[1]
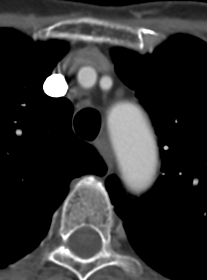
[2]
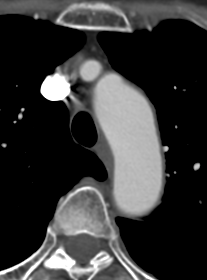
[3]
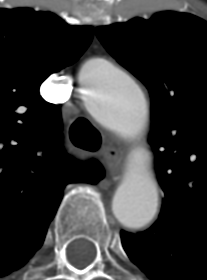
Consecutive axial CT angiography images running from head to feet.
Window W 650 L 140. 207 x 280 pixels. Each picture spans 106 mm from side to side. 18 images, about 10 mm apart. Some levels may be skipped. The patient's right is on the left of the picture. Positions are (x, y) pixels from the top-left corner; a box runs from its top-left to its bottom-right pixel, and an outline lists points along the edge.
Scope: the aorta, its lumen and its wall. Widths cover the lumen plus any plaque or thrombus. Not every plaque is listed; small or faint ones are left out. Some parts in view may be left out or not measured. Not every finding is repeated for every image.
Image 2. Aortic arch outline (93, 66) (99, 66) (103, 72) (117, 74) (147, 100) (152, 111) (160, 145) (162, 184) (157, 202) (142, 215) (124, 213) (117, 207) (113, 198) (114, 158) (109, 144) (94, 118) (93, 88) (96, 83) (85, 77) (85, 72): single lumen, without aneurysm or stenosis, cut lengthwise, about 28 mm wide.
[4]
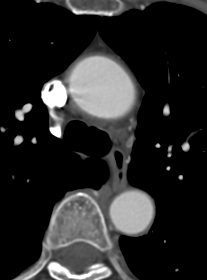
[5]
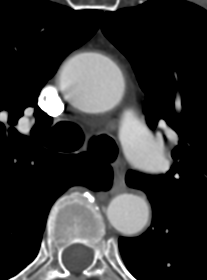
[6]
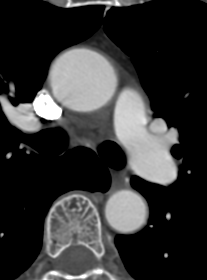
Image 6. Ascending aorta outline (74, 47) (85, 47) (96, 51) (105, 57) (117, 72) (114, 96) (106, 105) (93, 112) (78, 112) (68, 109) (54, 97) (49, 86) (51, 65) (59, 55): slightly wide (borderline), with no dissection or stenosis, diameter about 35 mm. Descending aorta outline (118, 190) (131, 190) (146, 203) (146, 221) (132, 232) (118, 232) (106, 220) (106, 201) (114, 191): single lumen, without aneurysm or stenosis, measuring 23 by 22 mm.
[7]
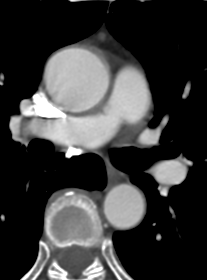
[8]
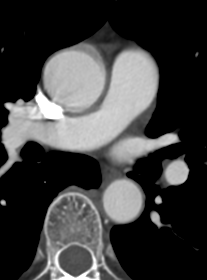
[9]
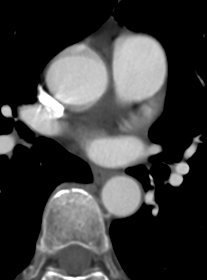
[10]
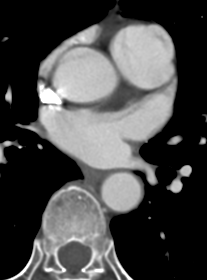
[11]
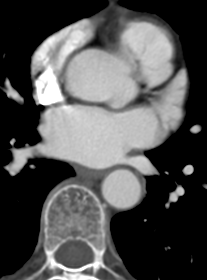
Image 9. Descending aorta outline (115, 174) (127, 175) (134, 179) (140, 189) (138, 208) (126, 216) (113, 215) (101, 203) (102, 187): no aneurysm, dissection or stenosis, 22 x 21 mm.
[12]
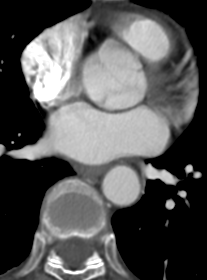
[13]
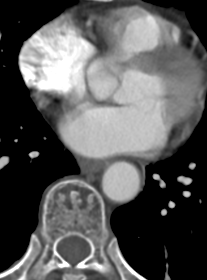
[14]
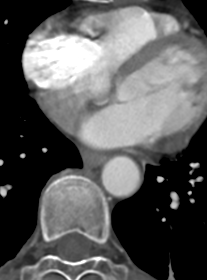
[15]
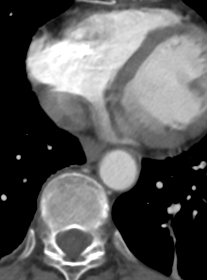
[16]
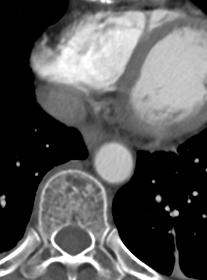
Image 14. Descending aorta outline (114, 154) (126, 154) (138, 165) (139, 186) (130, 195) (114, 195) (102, 183) (102, 166): not aneurysmal, dissected or narrowed, measuring 22 by 20 mm.
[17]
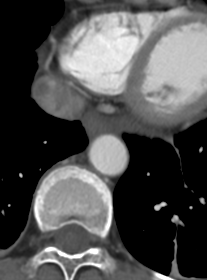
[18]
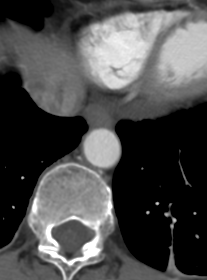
Image 17. Descending aorta outline (105, 133) (117, 136) (126, 148) (126, 166) (117, 174) (101, 173) (89, 160) (90, 143) (97, 136): no aneurysm, dissection or stenosis, about 21 mm across.
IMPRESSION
Borderline calibre of the ascending aorta, seen from images 6 to 7. No dissection or stenosis on these images. Atherosclerosis, with non-calcified plaque or thrombus.